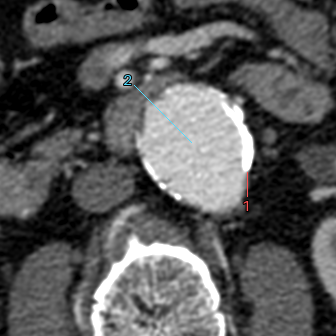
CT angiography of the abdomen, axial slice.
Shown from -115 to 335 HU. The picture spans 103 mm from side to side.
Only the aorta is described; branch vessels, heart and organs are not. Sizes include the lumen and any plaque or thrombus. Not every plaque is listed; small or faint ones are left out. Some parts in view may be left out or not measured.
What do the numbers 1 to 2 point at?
1. Wall calcification in the abdominal aorta.
2. Lumen of the abdominal aorta.
Aneurysm of the abdominal aorta. Aortic wall calcification.